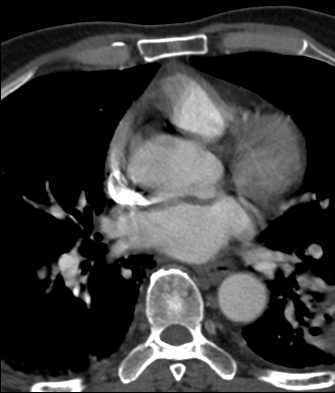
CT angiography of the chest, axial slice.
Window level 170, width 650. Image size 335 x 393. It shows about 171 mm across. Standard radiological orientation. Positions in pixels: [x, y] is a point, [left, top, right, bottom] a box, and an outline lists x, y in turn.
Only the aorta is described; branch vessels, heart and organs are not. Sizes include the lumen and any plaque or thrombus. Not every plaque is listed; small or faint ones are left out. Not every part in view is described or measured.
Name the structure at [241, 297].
Patent lumen of the descending thoracic aorta.
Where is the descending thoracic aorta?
[219, 274, 264, 320].
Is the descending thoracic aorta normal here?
Single lumen, without aneurysm or stenosis.
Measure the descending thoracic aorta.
Measuring 24 by 24 mm.
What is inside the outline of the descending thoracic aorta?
Patent lumen: near 240 HU.